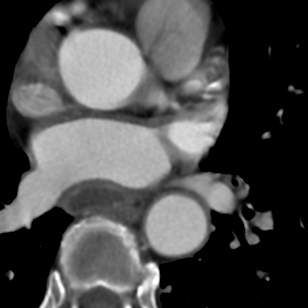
Axial CT angiogram image of the chest.
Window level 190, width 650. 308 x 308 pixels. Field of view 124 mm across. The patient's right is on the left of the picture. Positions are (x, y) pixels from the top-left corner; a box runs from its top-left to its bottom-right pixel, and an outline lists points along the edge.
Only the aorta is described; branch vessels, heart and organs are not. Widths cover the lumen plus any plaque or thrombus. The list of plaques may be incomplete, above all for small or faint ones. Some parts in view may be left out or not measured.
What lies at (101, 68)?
Lumen of the proximal ascending aorta.
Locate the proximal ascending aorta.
(58, 27)-(146, 109).
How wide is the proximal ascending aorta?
Measuring 37 by 33 mm.
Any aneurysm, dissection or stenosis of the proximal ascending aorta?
Slightly wide (borderline), with no dissection or stenosis.
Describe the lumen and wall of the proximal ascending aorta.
Lumen: near 350 HU.
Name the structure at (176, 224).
Lumen of the descending thoracic aorta.
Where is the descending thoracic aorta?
(144, 193)-(208, 255).
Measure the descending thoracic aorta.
26 x 26 mm.
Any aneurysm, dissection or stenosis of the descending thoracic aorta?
Not aneurysmal, dissected or narrowed.
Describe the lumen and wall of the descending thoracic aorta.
Lumen: about 320 HU.